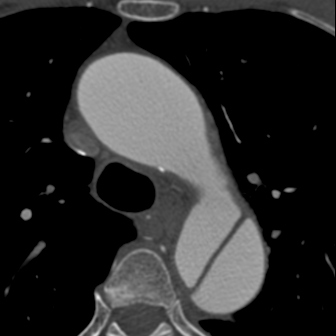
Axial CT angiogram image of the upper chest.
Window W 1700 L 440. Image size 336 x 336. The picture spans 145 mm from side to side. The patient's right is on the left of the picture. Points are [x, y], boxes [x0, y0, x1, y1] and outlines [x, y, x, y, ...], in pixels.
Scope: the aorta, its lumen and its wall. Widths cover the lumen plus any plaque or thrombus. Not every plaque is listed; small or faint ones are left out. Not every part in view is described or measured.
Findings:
Aortic arch outline [115, 53, 159, 60, 195, 93, 235, 201, 257, 225, 265, 254, 262, 282, 256, 294, 232, 312, 199, 308, 172, 263, 196, 190, 171, 171, 110, 151, 77, 108, 81, 74, 94, 60]: partly dissected, cut lengthwise, about 43 mm wide. True lumen: outline [115, 53, 159, 60, 195, 93, 212, 154, 223, 166, 238, 205, 238, 220, 192, 288, 180, 278, 173, 256, 183, 221, 197, 201, 196, 190, 171, 171, 110, 151, 77, 108, 76, 90, 84, 87, 79, 78, 90, 78, 96, 72, 92, 62, 99, 58, 104, 63]. False lumen: [242, 259], about 610 HU. Wall calcification: [161, 169].
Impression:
Dissection in part of the aortic arch. Aortic wall calcification.